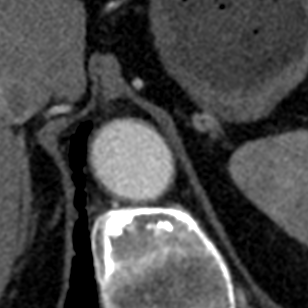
Axial CT angiography image of the aorta.
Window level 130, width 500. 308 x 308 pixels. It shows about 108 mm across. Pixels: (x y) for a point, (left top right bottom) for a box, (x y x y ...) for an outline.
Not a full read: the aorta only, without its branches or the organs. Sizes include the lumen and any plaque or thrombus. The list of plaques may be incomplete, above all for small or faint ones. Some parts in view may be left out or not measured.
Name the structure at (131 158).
Contrast-filled lumen of the aorta.
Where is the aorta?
Outline (118 121 146 127 162 141 170 155 168 181 154 197 133 199 119 195 98 174 94 143).
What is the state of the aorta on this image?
No aneurysm, dissection or stenosis.
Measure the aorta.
About 27 mm across.
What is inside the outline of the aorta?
Contrast-filled lumen: about 230 HU.